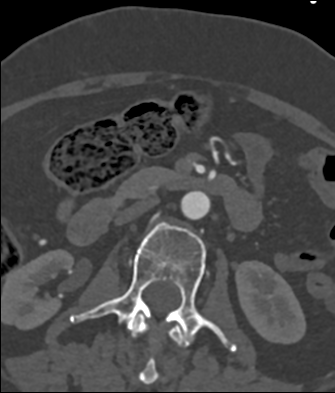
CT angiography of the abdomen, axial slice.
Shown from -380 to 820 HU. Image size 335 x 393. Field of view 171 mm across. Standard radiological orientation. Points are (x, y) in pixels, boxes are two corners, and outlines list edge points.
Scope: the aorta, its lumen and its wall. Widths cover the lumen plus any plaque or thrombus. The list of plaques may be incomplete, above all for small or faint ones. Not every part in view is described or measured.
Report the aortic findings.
[{"segment": "abdominal aorta", "location": "outline (190, 193) (201, 193) (209, 201) (207, 210) (198, 218) (188, 216) (182, 208) (183, 198)", "finding": "no aneurysm, dissection or stenosis", "size": "14 x 13 mm", "lumen": "about 430 HU"}]